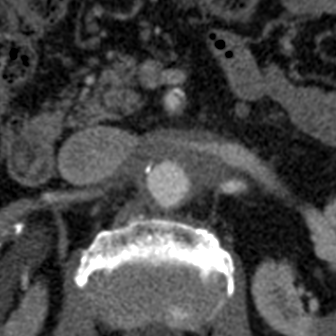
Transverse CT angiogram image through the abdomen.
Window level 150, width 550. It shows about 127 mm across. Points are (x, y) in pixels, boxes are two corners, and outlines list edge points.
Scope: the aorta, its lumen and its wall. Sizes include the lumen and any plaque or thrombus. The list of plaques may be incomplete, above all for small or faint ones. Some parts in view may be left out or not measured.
FINDINGS
Abdominal aorta (141, 160)-(190, 207): not aneurysmal, dissected or narrowed, measuring 19 by 18 mm. Lumen: outline (162, 162) (175, 164) (188, 180) (181, 198) (167, 206) (162, 205) (148, 187) (148, 173). Non-calcified plaque or thrombus: (144, 187), along the right wall. Calcified plaque: (148, 169), on the right anterior side.
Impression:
No aneurysm, dissection or stenosis here. Calcified plaque and non-calcified plaque or thrombus.